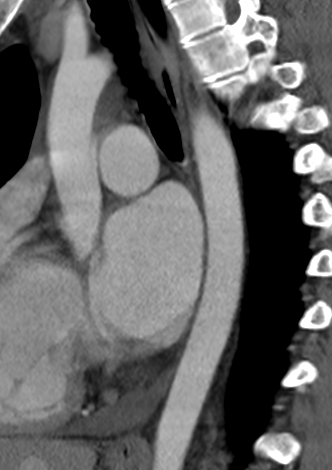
Oblique sagittal (candy-cane) CT angiogram reformat of the thoracic aorta.
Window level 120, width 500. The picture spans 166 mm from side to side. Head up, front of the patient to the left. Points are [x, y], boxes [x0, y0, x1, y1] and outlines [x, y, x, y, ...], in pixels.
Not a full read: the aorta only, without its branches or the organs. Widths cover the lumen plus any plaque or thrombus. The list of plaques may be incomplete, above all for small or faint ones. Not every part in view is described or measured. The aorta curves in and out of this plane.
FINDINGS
Ascending aorta [49, 41, 109, 237]: unremarkable, up to about 23 mm wide on this picture.
Aorta from the descending thoracic part to the diaphragm outline [203, 115, 216, 123, 222, 132, 234, 164, 241, 216, 237, 299, 228, 321, 226, 339, 179, 466, 177, 469, 154, 469, 161, 418, 198, 319, 210, 267, 209, 226, 194, 137, 194, 121]: unremarkable, up to about 17 mm wide on this picture.
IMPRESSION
Normal aorta here.